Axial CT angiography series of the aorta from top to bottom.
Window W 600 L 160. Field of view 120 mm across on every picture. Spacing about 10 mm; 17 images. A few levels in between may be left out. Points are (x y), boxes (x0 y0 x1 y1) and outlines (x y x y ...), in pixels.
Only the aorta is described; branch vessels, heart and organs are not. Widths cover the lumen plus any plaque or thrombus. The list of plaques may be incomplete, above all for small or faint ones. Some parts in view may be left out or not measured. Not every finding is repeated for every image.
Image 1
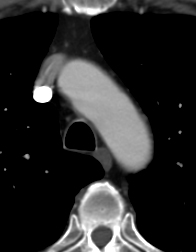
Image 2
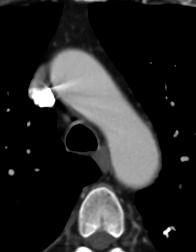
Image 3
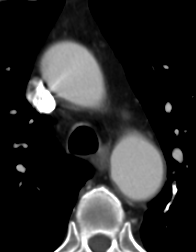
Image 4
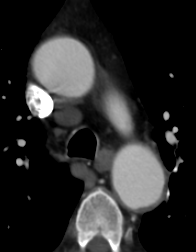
Image 1. Aortic arch outline (75 60 81 60 97 67 131 102 145 126 150 141 149 157 141 167 129 168 119 162 95 125 74 107 72 101 61 90 58 82 58 73 68 62): not aneurysmal, dissected or narrowed, seen along its length, about 27 mm in width.
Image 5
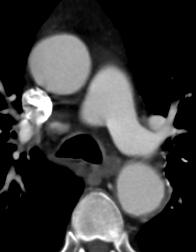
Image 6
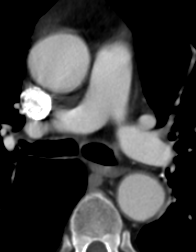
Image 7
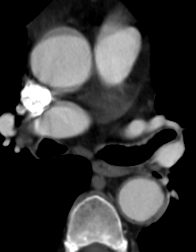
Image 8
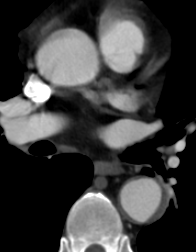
Image 7. Proximal ascending aorta (31 29 90 90): slightly wide (borderline), with no dissection or stenosis, about 37 mm across. Descending aorta (118 178 163 222): no aneurysm, dissection or stenosis, measuring 29 by 27 mm.
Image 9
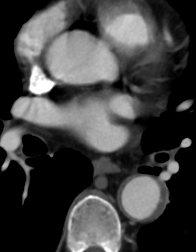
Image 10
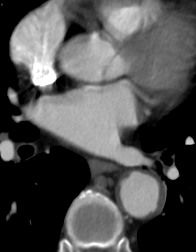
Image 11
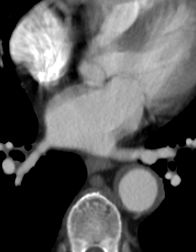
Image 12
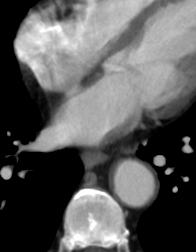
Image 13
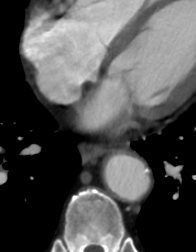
Image 11. Descending aorta (113 165 161 211): not aneurysmal, dissected or narrowed, measuring 30 by 26 mm. Patent lumen: (138 189). Non-calcified wall material: (123 171), along the right anterior wall; (159 192), along the left wall.
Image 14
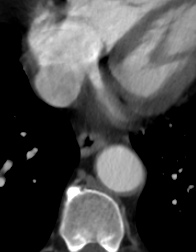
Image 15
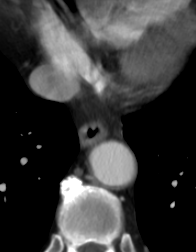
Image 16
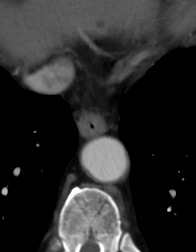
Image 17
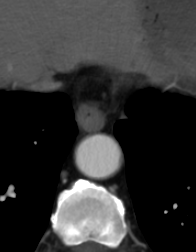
Image 17. Descending aorta (76 134 119 177): no aneurysm, dissection or stenosis, 28 x 27 mm.
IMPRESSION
Mild dilatation of the descending aorta, seen from images 3 to 5. Borderline calibre of the ascending aorta, seen from images 4 to 8. No dissection or stenosis on these images. Atherosclerosis, with calcified plaque and non-calcified plaque or thrombus.